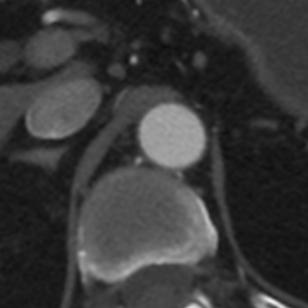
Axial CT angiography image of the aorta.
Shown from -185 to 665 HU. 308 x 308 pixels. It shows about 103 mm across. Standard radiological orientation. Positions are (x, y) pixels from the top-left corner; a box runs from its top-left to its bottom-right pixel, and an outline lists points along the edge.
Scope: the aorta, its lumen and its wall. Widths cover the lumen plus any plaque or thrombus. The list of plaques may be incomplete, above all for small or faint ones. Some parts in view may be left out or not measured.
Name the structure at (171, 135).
Patent lumen of the aorta.
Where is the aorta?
(139, 104)-(204, 169).
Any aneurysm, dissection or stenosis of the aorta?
Not aneurysmal, dissected or narrowed.
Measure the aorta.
Diameter about 22 mm.
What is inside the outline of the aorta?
Patent lumen: about 340 HU.